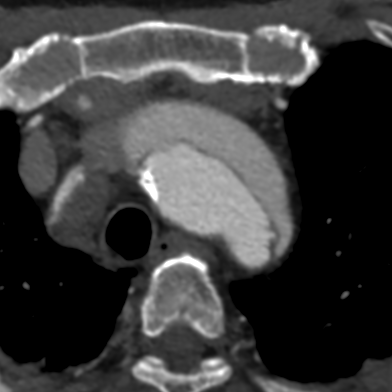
Axial CT angiography image of the upper chest.
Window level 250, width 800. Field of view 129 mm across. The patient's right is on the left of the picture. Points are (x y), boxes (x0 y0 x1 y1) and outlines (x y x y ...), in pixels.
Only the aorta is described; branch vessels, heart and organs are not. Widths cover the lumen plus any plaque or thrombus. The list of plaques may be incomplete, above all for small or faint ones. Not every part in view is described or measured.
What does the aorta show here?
Aortic arch: (120 102 290 266)
- finding: dissection
- size: cut lengthwise, about 39 mm wide
- true lumen: outline (163 151 188 151 221 161 254 203 270 212 270 229 276 237 268 243 270 257 263 264 247 266 230 251 228 243 218 233 200 235 188 231 180 221 165 217 159 211 156 202 161 192 152 173 155 166 152 155)
- false lumen: outline (164 102 212 108 241 122 262 141 284 186 290 235 282 249 277 247 281 235 271 212 245 191 235 170 208 158 205 150 168 150 157 130 142 141 141 158 135 163 127 158 120 141 122 123 141 108), near 280 HU
- wall calcification: (153 192)